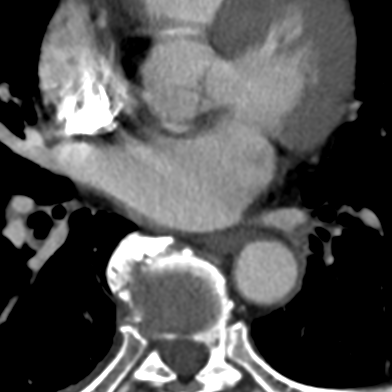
Transverse CT angiogram image through the chest.
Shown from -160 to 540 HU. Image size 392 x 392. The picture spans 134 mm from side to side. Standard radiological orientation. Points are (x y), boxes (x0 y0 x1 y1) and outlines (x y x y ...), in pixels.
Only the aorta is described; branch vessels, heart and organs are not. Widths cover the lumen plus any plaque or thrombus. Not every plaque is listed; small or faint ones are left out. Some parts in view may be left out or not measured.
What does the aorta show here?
[{"segment": "descending thoracic aorta", "location": "(237 240 302 300)", "finding": "no aneurysm, dissection or stenosis", "size": "23 x 21 mm", "non-calcified wall material": "(298 266), along the left wall, near 70 HU"}]